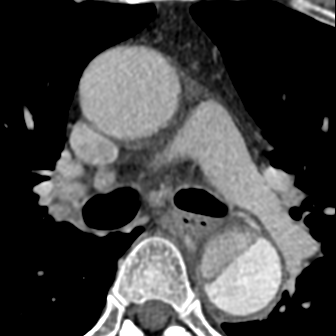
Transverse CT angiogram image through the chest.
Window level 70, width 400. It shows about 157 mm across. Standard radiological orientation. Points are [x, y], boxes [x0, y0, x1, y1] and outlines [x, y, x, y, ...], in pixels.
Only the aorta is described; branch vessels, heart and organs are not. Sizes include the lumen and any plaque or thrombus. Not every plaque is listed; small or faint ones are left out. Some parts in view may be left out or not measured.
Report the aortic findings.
Ascending aorta [80, 48, 178, 136]: wider than usual, diameter about 44 mm. Patent lumen: near 130 HU.
Descending thoracic aorta [201, 232, 280, 314]: dissected, with a true and a false lumen, about 38 mm across. True lumen: [215, 256], on the right anterior side. False lumen: outline [260, 238, 266, 239, 275, 248, 279, 258, 278, 289, 259, 310, 247, 314, 231, 314, 217, 307, 208, 297, 205, 288, 211, 285, 245, 248], along the left posterior wall, near 210 HU.
The ascending aorta is spared here and on the rest of the scan: Stanford type B.